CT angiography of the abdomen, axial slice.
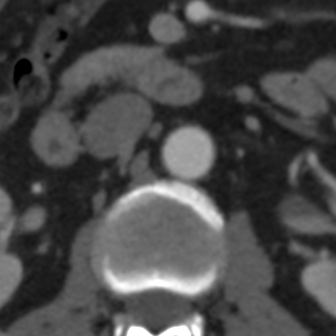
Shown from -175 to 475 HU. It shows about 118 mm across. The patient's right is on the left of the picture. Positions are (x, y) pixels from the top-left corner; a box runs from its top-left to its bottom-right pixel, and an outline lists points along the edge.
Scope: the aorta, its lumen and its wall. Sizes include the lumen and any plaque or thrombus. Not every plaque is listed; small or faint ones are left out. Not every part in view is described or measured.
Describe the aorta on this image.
Abdominal aorta: (166, 131)-(210, 175)
- finding: unremarkable
- size: diameter about 16 mm